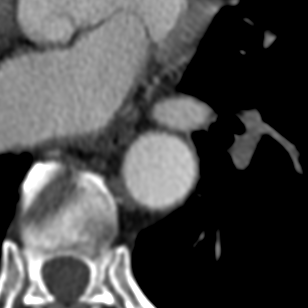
Transverse CT angiogram image through the chest.
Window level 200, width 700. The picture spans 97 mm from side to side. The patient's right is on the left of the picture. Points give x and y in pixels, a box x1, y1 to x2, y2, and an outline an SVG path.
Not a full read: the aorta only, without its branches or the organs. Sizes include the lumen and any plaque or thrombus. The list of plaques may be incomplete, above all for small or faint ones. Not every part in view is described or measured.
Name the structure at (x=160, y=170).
Contrast-filled lumen of the descending thoracic aorta.
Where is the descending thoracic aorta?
x1=126 y1=136 x2=193 y2=206.
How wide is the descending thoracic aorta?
Measuring 22 by 21 mm.
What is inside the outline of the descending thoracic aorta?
Contrast-filled lumen: about 360 HU.
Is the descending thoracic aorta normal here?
Single lumen, without aneurysm or stenosis.